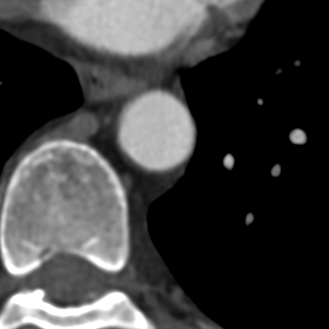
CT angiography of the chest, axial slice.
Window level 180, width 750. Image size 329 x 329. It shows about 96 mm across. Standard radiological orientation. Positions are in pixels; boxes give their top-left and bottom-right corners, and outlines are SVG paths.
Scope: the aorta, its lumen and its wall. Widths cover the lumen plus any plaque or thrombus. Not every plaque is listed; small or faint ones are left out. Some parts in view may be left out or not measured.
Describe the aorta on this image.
Descending thoracic aorta x1=119 y1=93 x2=192 y2=168: single lumen, without aneurysm or stenosis, measuring 22 by 21 mm. Lumen: about 350 HU.